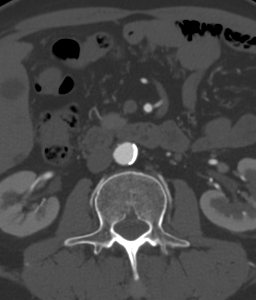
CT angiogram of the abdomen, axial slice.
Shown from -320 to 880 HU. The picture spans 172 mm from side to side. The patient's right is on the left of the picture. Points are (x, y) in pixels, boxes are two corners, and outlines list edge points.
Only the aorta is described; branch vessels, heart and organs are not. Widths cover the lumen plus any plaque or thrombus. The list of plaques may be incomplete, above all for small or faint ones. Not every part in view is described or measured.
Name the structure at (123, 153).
Lumen of the abdominal aorta.
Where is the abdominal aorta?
(113, 141)-(138, 164).
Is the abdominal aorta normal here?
Not aneurysmal, dissected or narrowed.
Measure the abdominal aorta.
Diameter about 17 mm.
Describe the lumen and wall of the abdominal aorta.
Lumen: outline (124, 142) (131, 143) (132, 148) (132, 156) (127, 164) (117, 162) (113, 156) (113, 152) (118, 144). Calcified plaque: (135, 153), on the left side.